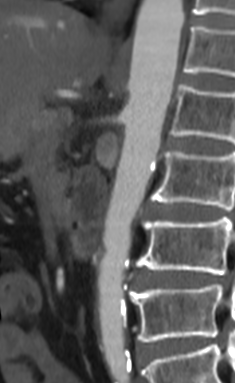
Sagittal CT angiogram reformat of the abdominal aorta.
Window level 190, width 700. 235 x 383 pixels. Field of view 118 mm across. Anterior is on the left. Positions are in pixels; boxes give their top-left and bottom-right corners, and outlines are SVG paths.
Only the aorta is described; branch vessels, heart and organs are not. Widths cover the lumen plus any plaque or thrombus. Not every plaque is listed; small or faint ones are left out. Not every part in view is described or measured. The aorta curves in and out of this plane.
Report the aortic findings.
Aorta from the descending thoracic part to the abdominal part outline M144 0H186L183 54L161 120L155 168L129 224L122 329V348L129 354L106 356L101 348V325L94 316L97 247L105 233L126 137L133 46Z: not aneurysmal, dissected or narrowed, up to about 25 mm wide on this picture. Non-calcified wall material: (x=97, y=311); (x=103, y=250); (x=181, y=47). Calcified plaque: (x=123, y=310); (x=125, y=287); (x=126, y=263); (x=127, y=353); (x=152, y=166).